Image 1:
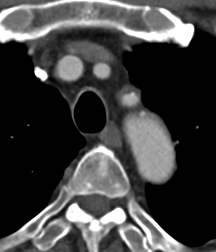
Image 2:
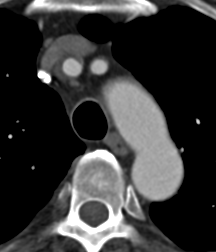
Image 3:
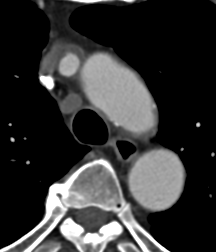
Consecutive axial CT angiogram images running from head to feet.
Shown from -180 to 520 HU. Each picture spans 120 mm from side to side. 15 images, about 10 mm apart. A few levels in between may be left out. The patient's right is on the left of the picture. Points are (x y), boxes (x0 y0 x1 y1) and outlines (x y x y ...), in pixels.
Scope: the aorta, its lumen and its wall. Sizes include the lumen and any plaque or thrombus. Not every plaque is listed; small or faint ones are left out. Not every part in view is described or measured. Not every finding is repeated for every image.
Image 3. Ascending aorta (83 54 153 130): not aneurysmal, dissected or narrowed, seen along its length, about 26 mm in width. Descending thoracic aorta (129 151 181 209): single lumen, without aneurysm or stenosis, about 29 mm wide, cut at a slant.
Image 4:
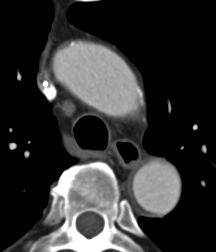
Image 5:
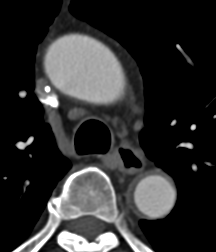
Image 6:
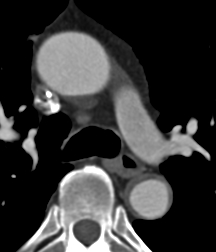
Image 4. Ascending aorta (54 41 141 115): single lumen, without aneurysm or stenosis, cut lengthwise, about 31 mm wide. Descending thoracic aorta (129 161 179 215): single lumen, without aneurysm or stenosis, about 30 mm across. Non-calcified plaque or thrombus: (136 204), on the right side.
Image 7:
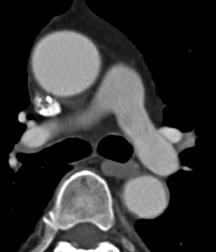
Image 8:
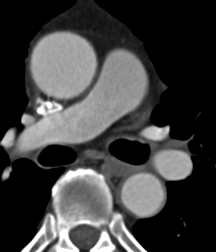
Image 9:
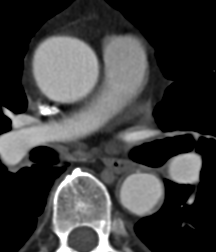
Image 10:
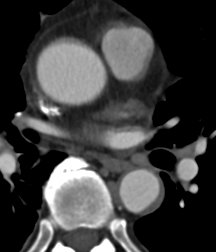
Image 8. Ascending aorta (32 33 95 97): borderline in width, below aneurysm size; no dissection or stenosis, measuring 36 by 35 mm. Descending thoracic aorta (119 174 162 215): no aneurysm, dissection or stenosis, 25 x 23 mm.
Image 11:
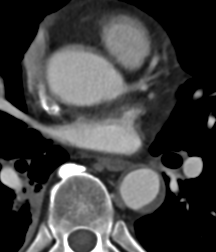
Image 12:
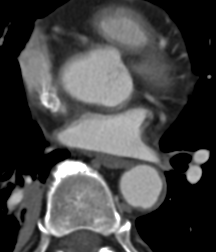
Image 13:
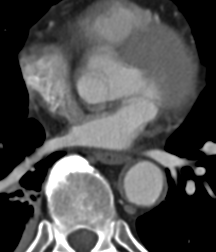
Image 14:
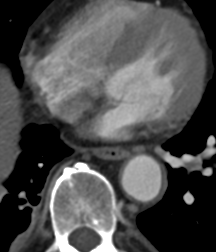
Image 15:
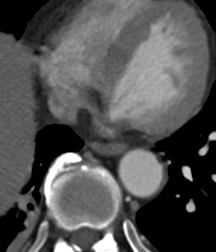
Image 12. Proximal ascending aorta (64 48 132 105): single lumen, without aneurysm or stenosis, about 31 mm wide, cut at a slant. Descending thoracic aorta (122 165 164 210): no aneurysm, dissection or stenosis, diameter about 25 mm. Non-calcified plaque or thrombus: (160 197), on the left posterior side.
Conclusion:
Borderline calibre of the ascending aorta, seen from images 6 to 10. No dissection or stenosis on these images. Atherosclerosis, with non-calcified plaque or thrombus.